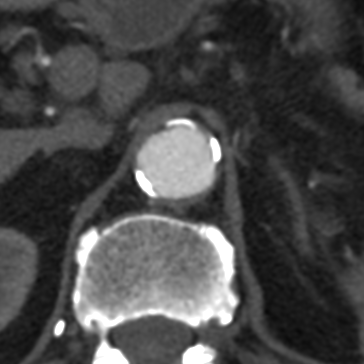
Transverse CT angiography image through the aorta.
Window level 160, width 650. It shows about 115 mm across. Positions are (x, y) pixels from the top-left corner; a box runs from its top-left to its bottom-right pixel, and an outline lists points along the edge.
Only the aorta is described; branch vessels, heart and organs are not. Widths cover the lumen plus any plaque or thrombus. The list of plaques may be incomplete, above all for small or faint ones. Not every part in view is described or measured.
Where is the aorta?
(133, 115)-(222, 210).
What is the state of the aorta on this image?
Mildly dilated; no dissection or stenosis.
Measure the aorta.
About 29 mm across.
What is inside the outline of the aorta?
Contrast-filled lumen: outline (178, 126) (204, 139) (209, 150) (207, 167) (212, 169) (211, 182) (193, 193) (161, 195) (152, 186) (154, 175) (146, 173) (148, 165) (140, 162) (140, 151) (150, 139), about 320 HU. Non-calcified plaque or thrombus: outline (207, 185) (211, 190) (195, 206) (185, 210) (163, 210) (149, 202) (155, 193) (177, 198) (200, 192), along the posterior wall, about 60 HU. Wall calcification: (144, 183), along the right posterior wall; (186, 122), on the anterior side; (216, 150), along the left wall.